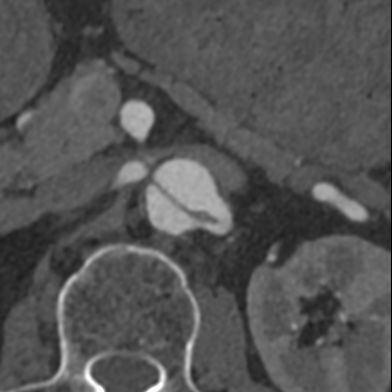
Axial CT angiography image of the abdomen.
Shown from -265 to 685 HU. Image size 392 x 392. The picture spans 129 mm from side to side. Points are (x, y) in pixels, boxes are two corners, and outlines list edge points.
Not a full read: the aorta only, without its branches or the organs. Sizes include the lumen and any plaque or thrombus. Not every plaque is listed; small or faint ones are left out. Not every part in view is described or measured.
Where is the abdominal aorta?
Outline (175, 158) (195, 160) (212, 176) (220, 197) (220, 209) (210, 226) (195, 226) (171, 234) (152, 224) (146, 207) (146, 189) (154, 179) (154, 172) (164, 162).
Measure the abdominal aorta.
25 x 25 mm.
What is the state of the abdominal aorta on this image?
Dissection.
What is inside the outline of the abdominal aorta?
True lumen: outline (151, 184) (166, 192) (175, 207) (186, 214) (181, 226) (166, 232) (152, 224) (146, 207) (146, 189), on the right posterior side, near 360 HU. False lumen: outline (175, 158) (195, 160) (208, 170) (220, 197) (215, 216) (202, 210) (189, 210) (170, 199) (157, 170) (164, 162), along the left anterior wall, near 370 HU.